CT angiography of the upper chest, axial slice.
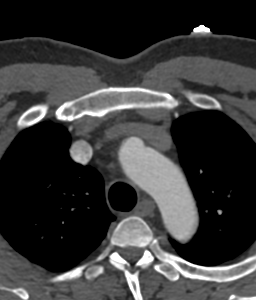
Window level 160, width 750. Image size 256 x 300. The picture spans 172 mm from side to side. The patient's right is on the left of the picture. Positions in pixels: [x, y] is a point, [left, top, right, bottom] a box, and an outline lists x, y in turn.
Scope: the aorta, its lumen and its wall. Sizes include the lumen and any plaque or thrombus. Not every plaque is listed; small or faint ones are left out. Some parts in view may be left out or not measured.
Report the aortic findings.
Aortic arch: outline [131, 137, 138, 138, 145, 147, 151, 148, 162, 155, 175, 166, 181, 174, 193, 203, 195, 217, 192, 232, 187, 237, 177, 238, 169, 230, 156, 200, 126, 173, 120, 160, 120, 149]
- finding: unremarkable
- size: seen along its length, about 25 mm in width
- lumen: near 290 HU